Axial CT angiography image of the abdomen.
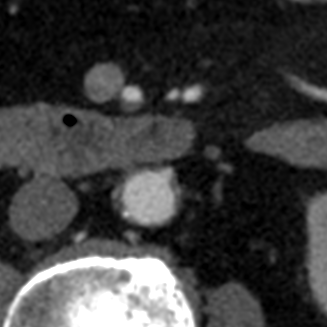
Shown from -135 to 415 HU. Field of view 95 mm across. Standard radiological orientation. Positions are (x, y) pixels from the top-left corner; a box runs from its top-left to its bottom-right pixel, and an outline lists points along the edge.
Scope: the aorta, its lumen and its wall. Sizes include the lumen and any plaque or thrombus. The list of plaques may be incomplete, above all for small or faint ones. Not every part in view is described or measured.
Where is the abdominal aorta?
(123, 171)-(172, 223).
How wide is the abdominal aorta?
Measuring 16 by 15 mm.
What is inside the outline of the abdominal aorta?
Patent lumen: about 240 HU.
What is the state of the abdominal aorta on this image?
Single lumen, without aneurysm or stenosis.